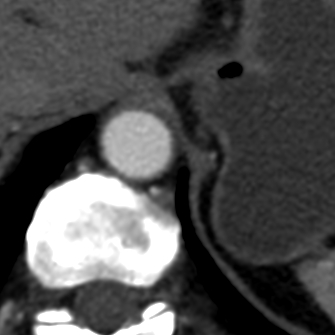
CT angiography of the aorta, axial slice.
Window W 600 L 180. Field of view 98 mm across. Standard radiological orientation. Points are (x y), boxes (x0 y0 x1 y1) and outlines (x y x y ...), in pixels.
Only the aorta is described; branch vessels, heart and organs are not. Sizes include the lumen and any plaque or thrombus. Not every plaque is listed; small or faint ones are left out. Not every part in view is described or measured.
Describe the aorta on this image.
Aorta outline (124 111 150 114 169 133 169 158 147 177 124 175 105 156 105 128): unremarkable, diameter about 20 mm. Patent lumen: near 300 HU.